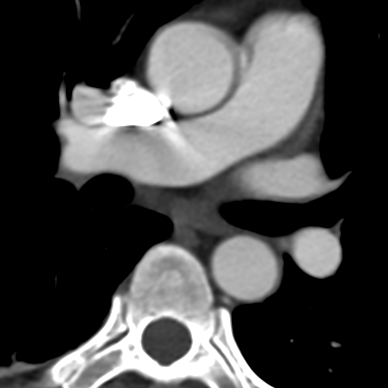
CT angiography of the chest, axial slice.
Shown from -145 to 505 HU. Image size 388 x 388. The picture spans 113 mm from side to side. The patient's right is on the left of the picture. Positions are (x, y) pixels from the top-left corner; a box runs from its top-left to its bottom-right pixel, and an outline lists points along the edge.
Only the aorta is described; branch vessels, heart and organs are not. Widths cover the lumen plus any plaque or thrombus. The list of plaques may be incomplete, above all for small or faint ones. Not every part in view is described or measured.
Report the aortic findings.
[{"segment": "ascending aorta", "location": "(148, 22)-(244, 110)", "finding": "not aneurysmal, dissected or narrowed", "size": "measuring 28 by 25 mm", "lumen": "near 320 HU"},
{"segment": "descending aorta", "location": "(213, 235)-(276, 299)", "finding": "not aneurysmal, dissected or narrowed", "size": "measuring 20 by 18 mm", "lumen": "near 300 HU"}]